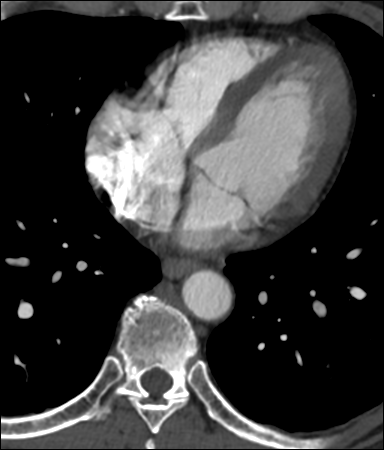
CT angiogram of the chest, axial slice.
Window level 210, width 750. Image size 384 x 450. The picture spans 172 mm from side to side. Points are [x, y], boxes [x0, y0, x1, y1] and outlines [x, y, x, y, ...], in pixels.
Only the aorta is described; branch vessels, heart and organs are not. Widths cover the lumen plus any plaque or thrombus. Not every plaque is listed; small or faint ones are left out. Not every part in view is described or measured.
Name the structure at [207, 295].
Patent lumen of the descending thoracic aorta.
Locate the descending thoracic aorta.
Outline [201, 270, 216, 273, 230, 291, 230, 305, 217, 318, 198, 317, 183, 299, 183, 285, 195, 272].
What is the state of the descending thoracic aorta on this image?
Not aneurysmal, dissected or narrowed.
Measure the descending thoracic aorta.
Measuring 23 by 20 mm.
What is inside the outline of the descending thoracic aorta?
Patent lumen: about 350 HU.